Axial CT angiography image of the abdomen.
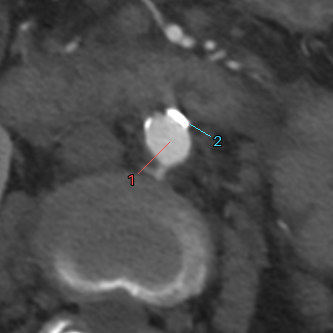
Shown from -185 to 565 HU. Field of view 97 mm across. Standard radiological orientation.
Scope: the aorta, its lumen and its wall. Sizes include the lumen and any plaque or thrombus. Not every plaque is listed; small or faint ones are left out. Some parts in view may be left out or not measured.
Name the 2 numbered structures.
1. Contrast-filled lumen of the abdominal aorta.
2. Calcified plaque in the abdominal aorta.
No aneurysm, dissection or stenosis here. Calcified plaque.